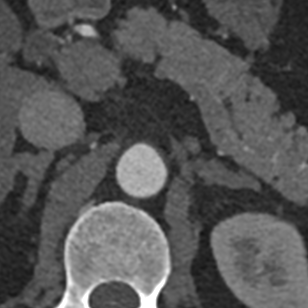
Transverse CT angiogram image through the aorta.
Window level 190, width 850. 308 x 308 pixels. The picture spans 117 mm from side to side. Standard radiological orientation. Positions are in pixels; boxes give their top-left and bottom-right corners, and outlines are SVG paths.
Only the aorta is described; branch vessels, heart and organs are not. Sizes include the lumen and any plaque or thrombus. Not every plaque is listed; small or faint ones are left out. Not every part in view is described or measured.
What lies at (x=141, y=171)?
Patent lumen of the aorta.
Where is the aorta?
Outline M137 144L151 147L166 169L164 183L150 195L128 194L117 179L119 160L130 147Z.
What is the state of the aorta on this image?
Single lumen, without aneurysm or stenosis.
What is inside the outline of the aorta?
Patent lumen: near 330 HU.
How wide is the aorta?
Measuring 20 by 19 mm.